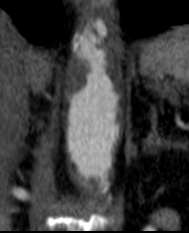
Coronal CT angiogram reformat of the abdominal aorta.
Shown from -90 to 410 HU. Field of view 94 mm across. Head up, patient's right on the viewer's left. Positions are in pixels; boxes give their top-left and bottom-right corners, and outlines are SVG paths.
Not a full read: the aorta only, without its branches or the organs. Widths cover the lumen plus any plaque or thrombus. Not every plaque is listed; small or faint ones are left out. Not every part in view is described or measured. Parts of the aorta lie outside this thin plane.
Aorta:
Aorta from the descending thoracic part to the abdominal part x1=62 y1=5 x2=123 y2=199: mild dilatation in the abdominal part, greatest width here about 28 mm. Contrast-filled lumen: (x=91, y=125). Non-calcified wall material: outline M77 48L80 49V56L89 63L91 71L87 75L85 87L71 97L67 119L69 124L66 128L64 127L66 108L63 104L66 97L65 90L70 82L69 60Z; outline M69 165H76L86 179L89 175H93L96 179L100 178L99 191L101 194L97 199L83 198L80 188L74 185L68 174Z; outline M86 5H114L119 15L120 52L112 56L119 59L123 93L119 124L115 123L117 95L105 73L104 53L94 46L99 41L87 29L83 34L77 30L80 16L86 14Z.
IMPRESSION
Mild dilatation of the abdominal aorta. Atherosclerosis, with non-calcified plaque or thrombus.